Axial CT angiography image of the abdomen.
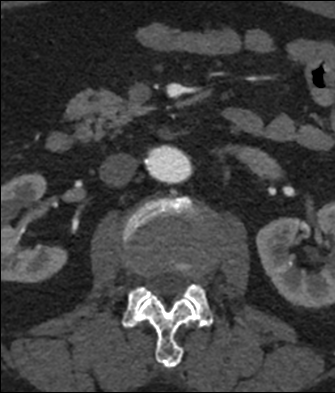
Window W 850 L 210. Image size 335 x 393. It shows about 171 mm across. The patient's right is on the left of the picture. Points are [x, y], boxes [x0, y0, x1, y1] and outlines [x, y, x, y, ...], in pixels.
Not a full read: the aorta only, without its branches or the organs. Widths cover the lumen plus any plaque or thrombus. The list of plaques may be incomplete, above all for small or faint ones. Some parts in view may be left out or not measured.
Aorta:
Abdominal aorta [145, 147, 190, 182]: single lumen, without aneurysm or stenosis, short axis about 18 mm (oblique cut). Contrast-filled lumen: about 430 HU. Wall calcification: [147, 161], on the right side.
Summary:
No aneurysm, dissection or stenosis here. Aortic wall calcification.